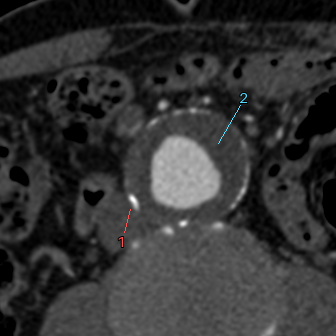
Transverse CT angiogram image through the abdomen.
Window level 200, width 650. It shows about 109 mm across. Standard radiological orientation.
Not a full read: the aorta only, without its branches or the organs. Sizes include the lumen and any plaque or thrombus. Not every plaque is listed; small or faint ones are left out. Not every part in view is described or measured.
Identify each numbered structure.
1. Wall calcification in the abdominal aorta.
2. Non-calcified wall material in the abdominal aorta.
Aneurysm of the abdominal aorta. Calcified and non-calcified wall material.